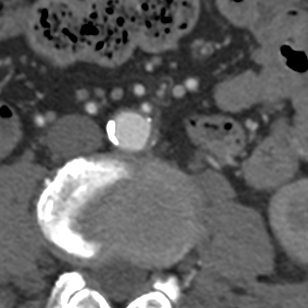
CT angiogram of the abdomen, axial slice.
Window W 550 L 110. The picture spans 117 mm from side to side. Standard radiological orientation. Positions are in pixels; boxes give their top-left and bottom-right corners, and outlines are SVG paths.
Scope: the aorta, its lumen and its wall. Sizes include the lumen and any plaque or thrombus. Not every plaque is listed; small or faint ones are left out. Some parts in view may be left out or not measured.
Findings:
Abdominal aorta x1=106 y1=111 x2=155 y2=151: single lumen, without aneurysm or stenosis, short axis about 16 mm (oblique cut). Patent lumen: outline M129 112L147 117L150 123L148 139L142 149H133L115 138V118L120 113Z. Wall calcification: (x=110, y=127), along the right wall.
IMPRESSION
No aneurysm, dissection or stenosis here. Atherosclerosis, with aortic wall calcification.